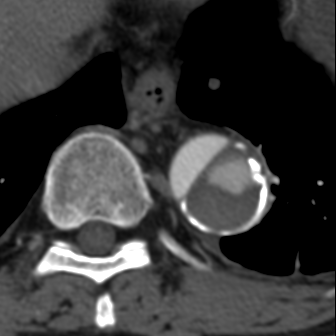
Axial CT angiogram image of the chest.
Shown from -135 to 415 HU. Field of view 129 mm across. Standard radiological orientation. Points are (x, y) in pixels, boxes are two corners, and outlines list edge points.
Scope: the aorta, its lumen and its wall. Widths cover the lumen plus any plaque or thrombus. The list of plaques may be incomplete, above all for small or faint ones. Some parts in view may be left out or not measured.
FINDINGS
Descending thoracic aorta (170, 134)-(267, 234): dissection, measuring 41 by 36 mm. True lumen: (192, 159), along the right anterior wall. False lumen: (231, 176), on the left anterior side, near 170 HU. Non-calcified wall material: (218, 207), on the posterior side. Calcified plaque: (193, 221), along the right posterior wall; (263, 194), on the left side.
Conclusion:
Dissection of the descending thoracic aorta. Aortic wall calcification.